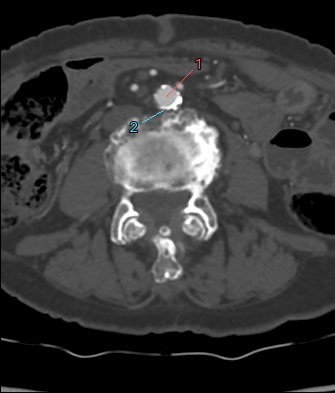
Transverse CT angiogram image through the abdomen.
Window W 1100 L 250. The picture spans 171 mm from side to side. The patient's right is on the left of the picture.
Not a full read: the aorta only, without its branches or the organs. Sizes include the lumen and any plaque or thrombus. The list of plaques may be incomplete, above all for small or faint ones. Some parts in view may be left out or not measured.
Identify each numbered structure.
1. Patent lumen of the abdominal aorta.
2. Calcified plaque in the abdominal aorta.
No aneurysm, dissection or stenosis here. Atherosclerosis, with calcified plaque.